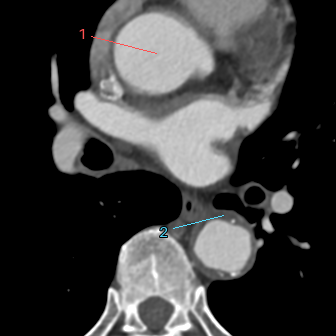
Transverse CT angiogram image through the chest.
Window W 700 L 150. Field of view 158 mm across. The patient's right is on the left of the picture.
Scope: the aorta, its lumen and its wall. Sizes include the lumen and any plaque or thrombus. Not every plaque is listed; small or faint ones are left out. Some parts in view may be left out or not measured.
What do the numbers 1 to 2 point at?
1. Lumen of the proximal ascending aorta.
2. Non-calcified wall material in the descending aorta.
Mild dilatation of the proximal ascending aorta and descending aorta. Non-calcified plaque or thrombus.